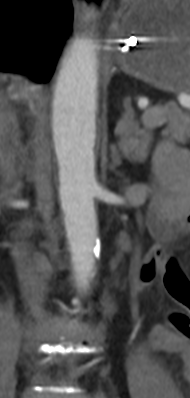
CT angiography of the abdomen, coronal view.
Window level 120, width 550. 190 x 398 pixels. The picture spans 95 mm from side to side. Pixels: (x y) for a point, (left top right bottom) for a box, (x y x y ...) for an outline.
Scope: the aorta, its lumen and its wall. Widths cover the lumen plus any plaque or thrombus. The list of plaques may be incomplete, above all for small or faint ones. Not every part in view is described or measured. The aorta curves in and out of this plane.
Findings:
Aorta from the diaphragm to the abdominal part (50 39 101 289): single lumen, without aneurysm or stenosis, up to about 24 mm wide on this picture. Non-calcified wall material: outline (54 154 61 168 59 171 51 170); (86 286); outline (95 140 98 141 99 164 97 168 94 167 92 150). Wall calcification: (96 249).
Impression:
No aneurysm, dissection or stenosis here. Atherosclerosis, with calcified and non-calcified wall material.